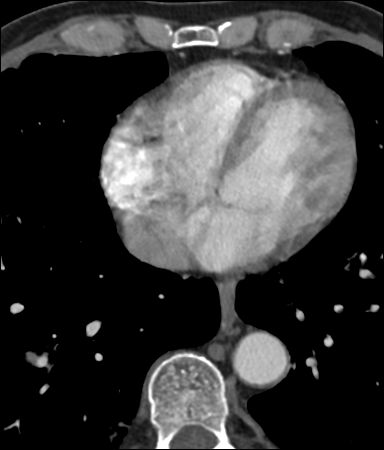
Axial CT angiography image of the chest.
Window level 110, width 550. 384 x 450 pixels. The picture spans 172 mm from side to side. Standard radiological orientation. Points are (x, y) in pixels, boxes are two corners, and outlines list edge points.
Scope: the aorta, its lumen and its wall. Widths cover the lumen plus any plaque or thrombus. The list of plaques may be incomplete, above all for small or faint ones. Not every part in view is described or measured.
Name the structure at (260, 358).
Contrast-filled lumen of the descending thoracic aorta.
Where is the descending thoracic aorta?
Outline (252, 333) (266, 333) (272, 336) (290, 354) (291, 370) (275, 387) (255, 389) (236, 371) (236, 349) (240, 342).
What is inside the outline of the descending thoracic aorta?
Contrast-filled lumen: near 230 HU. Non-calcified plaque or thrombus: outline (288, 362) (291, 362) (291, 370) (285, 379) (275, 387) (262, 389) (264, 384) (271, 383) (284, 374), along the left posterior wall.
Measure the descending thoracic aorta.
Measuring 26 by 24 mm.
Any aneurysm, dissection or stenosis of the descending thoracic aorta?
No aneurysm, dissection or stenosis.